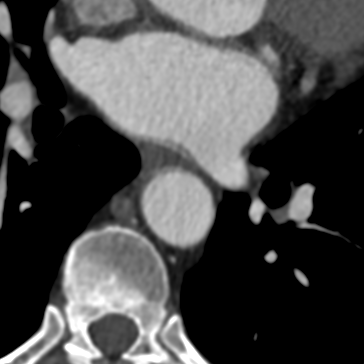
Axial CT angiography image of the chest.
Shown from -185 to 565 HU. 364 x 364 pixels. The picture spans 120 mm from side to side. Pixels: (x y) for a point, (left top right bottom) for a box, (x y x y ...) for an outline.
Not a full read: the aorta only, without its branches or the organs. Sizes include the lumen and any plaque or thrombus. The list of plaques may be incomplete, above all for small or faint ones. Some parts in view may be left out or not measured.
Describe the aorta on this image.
Descending thoracic aorta outline (171 170 195 176 208 189 212 202 212 220 206 232 187 245 175 245 163 239 143 213 143 192 158 174): no aneurysm, dissection or stenosis, about 24 mm across. Contrast-filled lumen: near 330 HU.